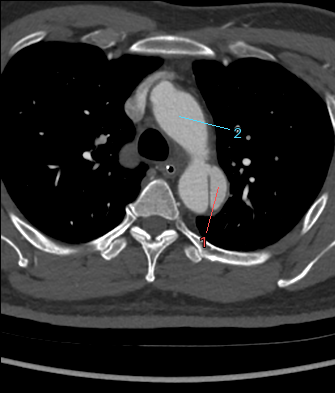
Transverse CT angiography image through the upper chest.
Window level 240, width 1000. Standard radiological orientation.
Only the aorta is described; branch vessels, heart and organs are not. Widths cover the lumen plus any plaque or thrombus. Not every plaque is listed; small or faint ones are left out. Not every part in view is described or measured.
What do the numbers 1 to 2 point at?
1. False lumen of the aortic arch.
2. True lumen of the aortic arch.
Dissection in part of the aortic arch.